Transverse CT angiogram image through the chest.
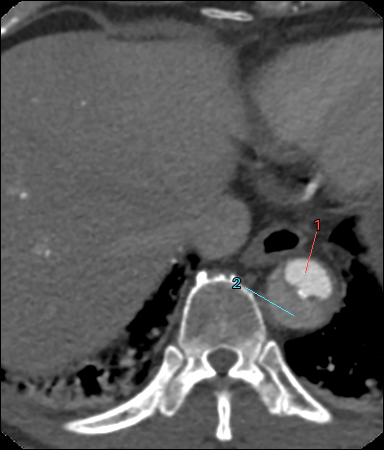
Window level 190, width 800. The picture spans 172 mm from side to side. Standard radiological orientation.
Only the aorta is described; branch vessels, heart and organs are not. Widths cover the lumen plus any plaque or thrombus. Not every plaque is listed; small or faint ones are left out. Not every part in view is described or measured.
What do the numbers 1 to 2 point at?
1. True lumen of the descending aorta.
2. False lumen of the descending aorta.
Dissection of the descending aorta. Calcified plaque.